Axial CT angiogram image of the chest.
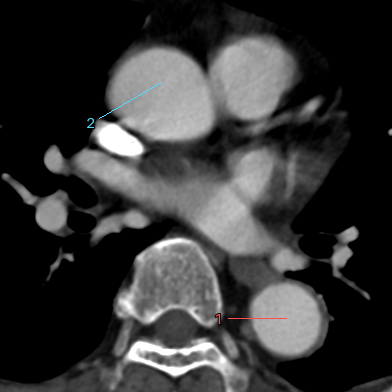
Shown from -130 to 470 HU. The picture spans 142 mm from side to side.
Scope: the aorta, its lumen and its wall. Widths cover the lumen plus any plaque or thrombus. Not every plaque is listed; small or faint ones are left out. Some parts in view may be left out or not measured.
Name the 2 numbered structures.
1. Contrast-filled lumen of the descending thoracic aorta.
2. Contrast-filled lumen of the proximal ascending aorta.
No aneurysm, dissection or stenosis here.